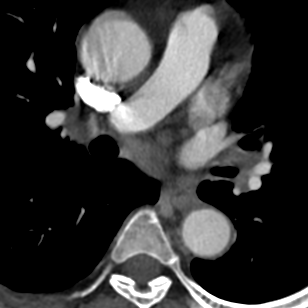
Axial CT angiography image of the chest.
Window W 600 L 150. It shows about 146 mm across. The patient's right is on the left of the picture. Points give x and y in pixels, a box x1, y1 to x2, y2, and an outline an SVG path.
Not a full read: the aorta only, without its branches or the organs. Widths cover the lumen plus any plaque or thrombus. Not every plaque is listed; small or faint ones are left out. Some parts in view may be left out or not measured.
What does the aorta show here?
[{"segment": "ascending aorta", "location": "outline M100 16L138 18L145 24L154 39V54L150 63L144 74L131 87L107 88L85 73L81 61V44L85 36V26L93 18Z", "finding": "borderline calibre; not dissected or narrowed", "size": "36 x 35 mm"},
{"segment": "descending aorta", "location": "outline M201 209L219 212L227 216L233 224V244L223 254H196L184 243V220L193 211Z", "finding": "no aneurysm, dissection or stenosis", "size": "26 x 22 mm", "non-calcified wall material": "outline M231 227L234 228V240L230 248L225 251Z, along the left wall"}]